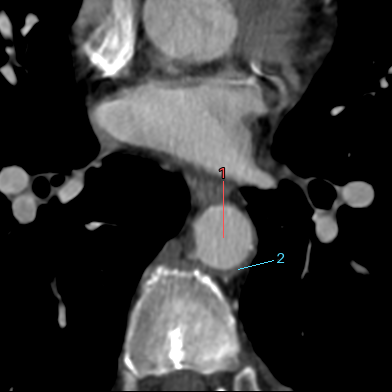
CT angiography of the chest, axial slice.
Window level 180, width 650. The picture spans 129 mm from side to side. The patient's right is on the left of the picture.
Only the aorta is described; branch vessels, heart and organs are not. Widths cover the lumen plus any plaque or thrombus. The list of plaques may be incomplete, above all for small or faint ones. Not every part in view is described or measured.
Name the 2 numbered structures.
1. Patent lumen of the descending aorta.
2. Non-calcified wall material in the descending aorta.
No aneurysm, dissection or stenosis here. Atherosclerosis, with non-calcified plaque or thrombus.